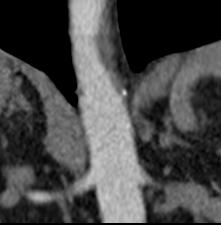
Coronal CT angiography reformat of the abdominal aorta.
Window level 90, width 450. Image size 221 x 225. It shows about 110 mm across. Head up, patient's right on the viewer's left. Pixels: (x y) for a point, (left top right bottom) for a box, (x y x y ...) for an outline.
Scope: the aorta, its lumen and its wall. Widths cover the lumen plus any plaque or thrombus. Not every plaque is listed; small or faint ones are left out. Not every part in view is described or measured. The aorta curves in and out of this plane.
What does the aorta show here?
Aorta from the descending thoracic part to the abdominal part outline (69 0 110 0 103 6 112 8 110 45 116 48 116 78 123 82 121 101 142 172 138 186 142 222 104 222 101 213 80 104 84 93 76 91 78 83 71 77): single lumen, without dissection or stenosis; this cut does not show the true width, cut off-center by this plane. Non-calcified plaque or thrombus: outline (104 7 109 7 112 13 110 45 116 48 116 78 123 88 121 91 117 91 111 81 109 73 99 58 95 43 94 38 99 29), about 30 HU.